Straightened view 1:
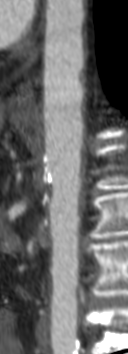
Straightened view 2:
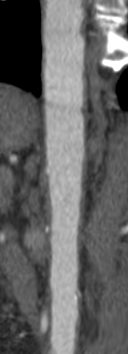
Straightened (curved planar) CT angiogram reformats of the aorta in two planes at right angles.
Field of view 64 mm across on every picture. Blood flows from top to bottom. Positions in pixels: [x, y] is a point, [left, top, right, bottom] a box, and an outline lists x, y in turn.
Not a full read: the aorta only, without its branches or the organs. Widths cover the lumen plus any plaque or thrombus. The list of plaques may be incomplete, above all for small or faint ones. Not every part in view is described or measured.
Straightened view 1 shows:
Aorta from the descending thoracic part to the abdominal part [43, 0, 86, 353]: single lumen, without aneurysm or stenosis, up to about 20 mm wide on this picture. Non-calcified plaque or thrombus: [81, 76]; [83, 163]. Calcified plaque: [45, 159]; [49, 179]; [75, 353].
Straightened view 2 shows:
Aorta from the descending thoracic part to the abdominal part [45, 0, 87, 353]: single lumen, without aneurysm or stenosis, greatest width here about 20 mm. Non-calcified plaque or thrombus: [83, 111].
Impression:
No aneurysm, dissection or stenosis here. Atherosclerosis, with calcified and non-calcified wall material.